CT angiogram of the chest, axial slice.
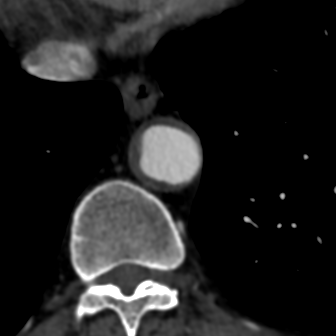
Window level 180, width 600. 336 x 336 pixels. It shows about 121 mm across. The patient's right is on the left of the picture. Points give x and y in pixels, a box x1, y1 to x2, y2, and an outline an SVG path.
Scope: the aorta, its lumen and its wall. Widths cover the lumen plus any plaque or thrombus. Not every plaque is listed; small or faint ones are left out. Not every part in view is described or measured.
Findings:
Descending aorta x1=128 y1=118 x2=200 y2=189: no aneurysm, dissection or stenosis, measuring 27 by 26 mm. Lumen: (x=170, y=155). Non-calcified wall material: outline M141 127L145 130L140 168L149 177L170 183V189L147 185L130 168V142Z, on the right posterior side; outline M158 118L180 119L194 133L190 135L162 124L145 126L151 119Z, on the anterior side.
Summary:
No aneurysm, dissection or stenosis here. Non-calcified plaque or thrombus.